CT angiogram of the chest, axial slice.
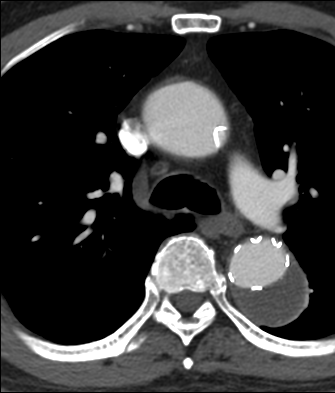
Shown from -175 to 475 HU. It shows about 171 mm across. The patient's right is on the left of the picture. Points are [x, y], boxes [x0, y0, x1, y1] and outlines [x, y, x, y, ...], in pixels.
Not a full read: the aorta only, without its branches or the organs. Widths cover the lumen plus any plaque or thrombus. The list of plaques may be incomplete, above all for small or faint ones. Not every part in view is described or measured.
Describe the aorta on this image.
Ascending aorta [141, 81, 227, 156]: mildly dilated, about 42 mm across. Lumen: about 280 HU.
Descending thoracic aorta [229, 238, 306, 324]: dissection, measuring 47 by 37 mm. True lumen: [259, 263], along the right anterior wall. Non-calcified plaque or thrombus: [279, 302], on the left posterior side, near 30 HU. Very bright spots ring the wall: stent struts or dense calcium.